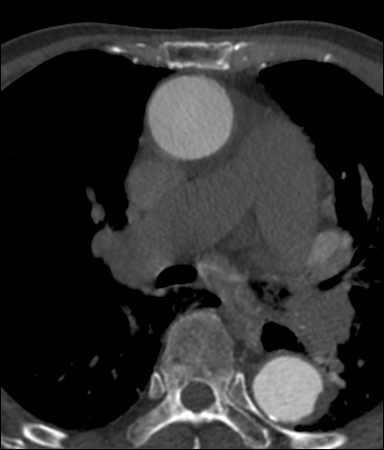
CT angiography of the chest, axial slice.
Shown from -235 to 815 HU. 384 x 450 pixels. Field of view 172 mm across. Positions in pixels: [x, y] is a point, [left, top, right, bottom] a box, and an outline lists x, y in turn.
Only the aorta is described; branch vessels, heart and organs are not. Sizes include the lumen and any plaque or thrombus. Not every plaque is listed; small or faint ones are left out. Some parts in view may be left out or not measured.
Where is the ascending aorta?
[149, 77, 231, 158].
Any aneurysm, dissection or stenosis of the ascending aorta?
Borderline in width, below aneurysm size; no dissection or stenosis.
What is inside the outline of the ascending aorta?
Patent lumen: near 370 HU.
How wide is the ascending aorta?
38 x 37 mm.
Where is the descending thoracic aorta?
[254, 356, 327, 425].
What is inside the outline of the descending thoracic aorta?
Patent lumen: about 510 HU. Non-calcified plaque or thrombus: [321, 403], along the left posterior wall, about 50 HU. Wall calcification: [272, 417], along the right posterior wall.
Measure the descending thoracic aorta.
Diameter about 33 mm.
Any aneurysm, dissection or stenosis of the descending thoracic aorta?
Mildly dilated; no dissection or stenosis.